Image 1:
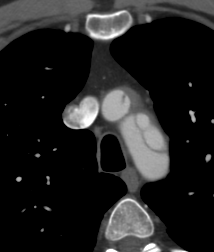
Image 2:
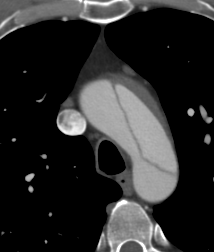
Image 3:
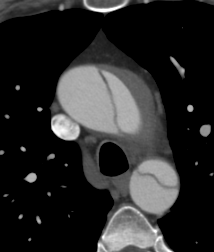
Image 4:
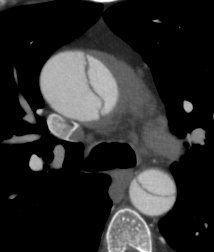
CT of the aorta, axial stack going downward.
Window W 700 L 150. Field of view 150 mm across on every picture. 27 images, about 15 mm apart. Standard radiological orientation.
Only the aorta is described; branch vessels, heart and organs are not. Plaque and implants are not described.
Images 1 to 4: ascending aorta, aortic arch and descending thoracic aorta.
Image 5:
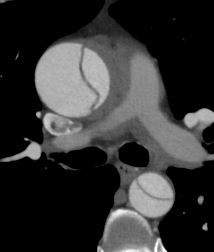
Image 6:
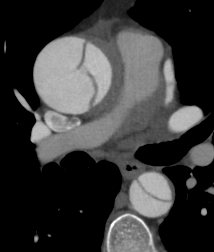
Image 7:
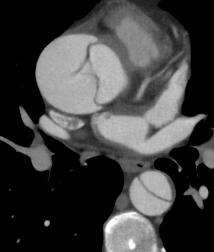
Images 5-7 pass through the ascending aorta and descending thoracic aorta.
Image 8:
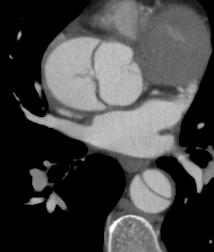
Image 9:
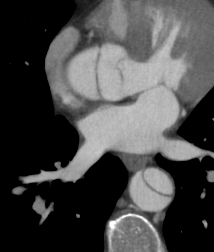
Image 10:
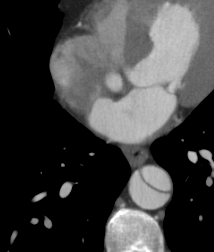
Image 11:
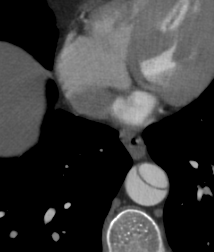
Images 8 to 11: ascending aorta and descending thoracic aorta.
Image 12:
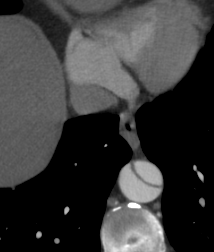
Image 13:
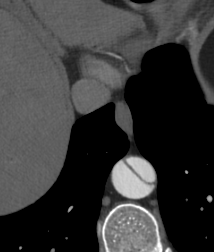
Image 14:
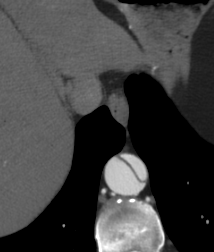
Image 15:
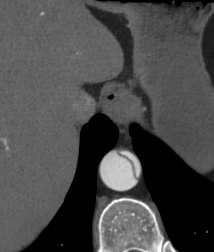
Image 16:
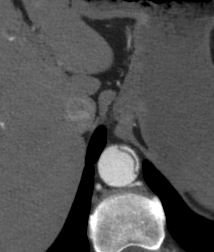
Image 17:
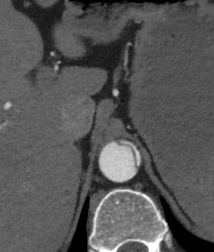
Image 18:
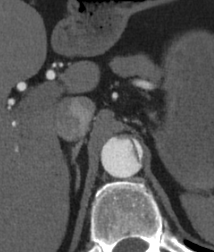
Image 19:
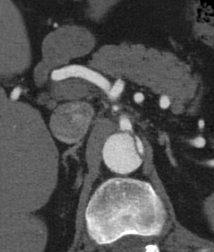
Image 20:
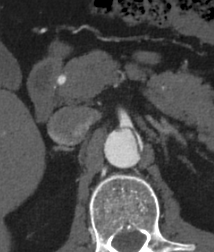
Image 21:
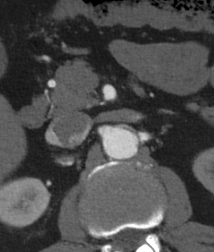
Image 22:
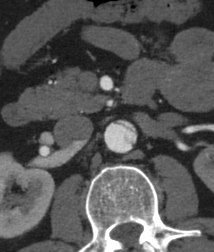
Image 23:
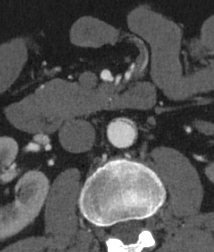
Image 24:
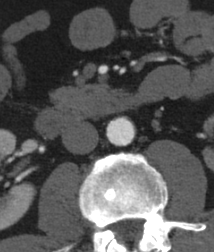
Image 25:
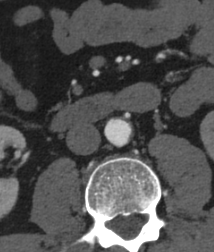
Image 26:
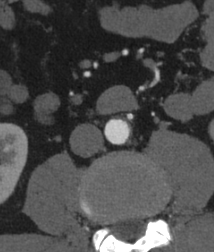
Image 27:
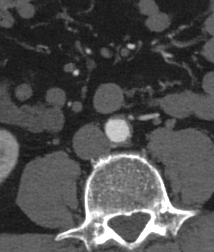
Images 24-27 pass through the abdominal aorta and aortic bifurcation.
Impression:
This is an arterial-phase CT angiogram. Taken as a whole, the scan shows an untreated aortic dissection.